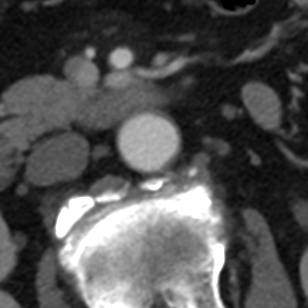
Axial CT angiogram image of the abdomen.
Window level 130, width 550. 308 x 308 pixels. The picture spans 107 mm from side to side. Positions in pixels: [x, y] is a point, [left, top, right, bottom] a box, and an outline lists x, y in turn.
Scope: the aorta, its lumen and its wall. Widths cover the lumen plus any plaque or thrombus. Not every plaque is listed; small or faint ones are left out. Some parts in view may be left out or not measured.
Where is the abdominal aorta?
[120, 114, 179, 170].
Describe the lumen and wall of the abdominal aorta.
Patent lumen: near 230 HU.
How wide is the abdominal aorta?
21 x 19 mm.
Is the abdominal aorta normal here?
Single lumen, without aneurysm or stenosis.